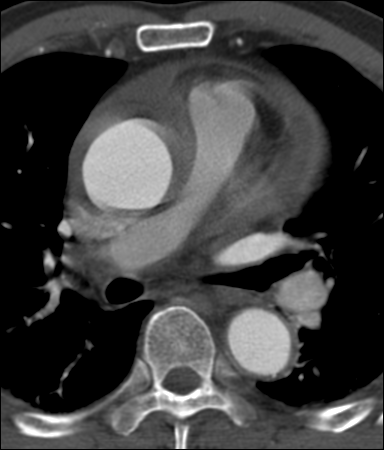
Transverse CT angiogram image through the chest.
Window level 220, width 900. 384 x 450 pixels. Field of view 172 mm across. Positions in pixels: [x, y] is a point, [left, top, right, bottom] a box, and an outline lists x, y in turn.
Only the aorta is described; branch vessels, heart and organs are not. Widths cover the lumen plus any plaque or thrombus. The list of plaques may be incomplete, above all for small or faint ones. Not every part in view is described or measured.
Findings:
Ascending aorta [83, 120, 171, 209]: mildly dilated, measuring 42 by 39 mm. Contrast-filled lumen: near 430 HU.
Descending aorta [228, 309, 297, 378]: mildly dilated, 34 x 29 mm. Contrast-filled lumen: near 440 HU. Non-calcified plaque or thrombus: [293, 350], along the left wall, near 100 HU.
Summary:
Mild dilatation of the ascending aorta and descending aorta. Atherosclerosis, with non-calcified plaque or thrombus.